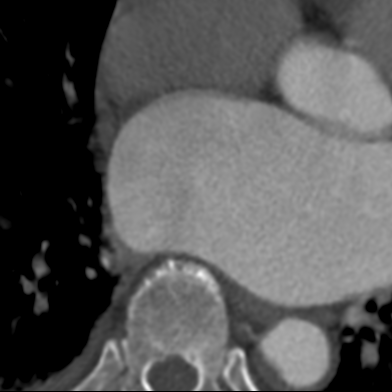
Axial CT angiography image of the chest.
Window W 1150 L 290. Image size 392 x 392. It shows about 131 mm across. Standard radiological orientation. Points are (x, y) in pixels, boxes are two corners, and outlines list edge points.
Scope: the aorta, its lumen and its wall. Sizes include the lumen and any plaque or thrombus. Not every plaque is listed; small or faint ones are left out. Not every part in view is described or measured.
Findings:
Descending aorta (258, 316)-(335, 390): single lumen, without aneurysm or stenosis, partly outside the picture. Lumen: outline (284, 318) (315, 324) (323, 332) (329, 348) (325, 373) (307, 387) (288, 385) (278, 370) (264, 359) (259, 347) (266, 333). Non-calcified wall material: outline (261, 360) (277, 370) (287, 390) (276, 387) (264, 375), on the right posterior side.
Conclusion:
No aneurysm, dissection or stenosis here. Atherosclerosis, with non-calcified plaque or thrombus.